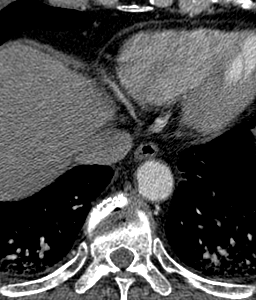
Transverse CT angiogram image through the chest.
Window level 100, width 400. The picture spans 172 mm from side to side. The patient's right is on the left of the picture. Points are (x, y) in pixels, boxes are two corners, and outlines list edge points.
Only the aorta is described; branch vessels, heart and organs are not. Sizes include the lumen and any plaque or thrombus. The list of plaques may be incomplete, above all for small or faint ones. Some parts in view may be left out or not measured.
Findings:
Descending thoracic aorta (137, 161)-(172, 200): not aneurysmal, dissected or narrowed, 27 x 24 mm. Patent lumen: about 180 HU.
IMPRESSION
No aneurysm, dissection or stenosis here.